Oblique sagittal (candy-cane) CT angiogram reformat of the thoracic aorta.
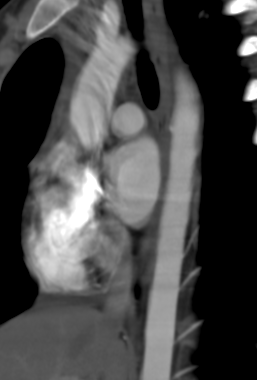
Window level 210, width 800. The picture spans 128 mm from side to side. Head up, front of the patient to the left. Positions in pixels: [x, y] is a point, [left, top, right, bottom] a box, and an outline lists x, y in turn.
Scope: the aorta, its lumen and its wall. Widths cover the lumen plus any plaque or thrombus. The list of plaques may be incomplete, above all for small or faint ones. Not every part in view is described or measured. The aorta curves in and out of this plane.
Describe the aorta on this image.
Ascending aorta outline [97, 32, 116, 32, 117, 38, 125, 40, 131, 49, 112, 92, 109, 115, 104, 118, 104, 134, 99, 141, 81, 141, 70, 119, 71, 104, 79, 89, 84, 69, 98, 45]: single lumen, without aneurysm or stenosis, up to about 19 mm wide on this picture.
Aorta from the descending thoracic part to the diaphragm outline [182, 84, 186, 86, 186, 91, 190, 96, 188, 98, 190, 106, 196, 115, 196, 129, 193, 134, 189, 199, 186, 206, 177, 271, 169, 376, 168, 379, 142, 379, 148, 314, 163, 228, 161, 223, 171, 179, 174, 137, 172, 128, 175, 124, 179, 100, 182, 98]: no aneurysm, dissection or stenosis, greatest width here about 14 mm.